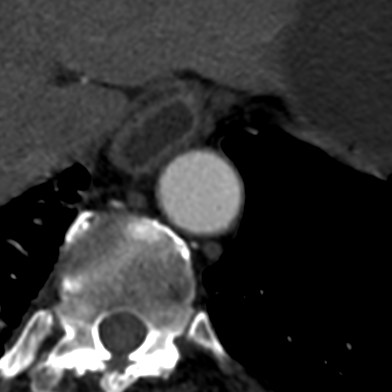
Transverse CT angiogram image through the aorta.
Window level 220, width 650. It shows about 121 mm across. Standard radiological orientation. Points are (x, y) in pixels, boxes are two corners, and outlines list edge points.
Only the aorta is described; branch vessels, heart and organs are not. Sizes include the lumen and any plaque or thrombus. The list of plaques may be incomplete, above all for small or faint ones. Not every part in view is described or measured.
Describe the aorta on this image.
Aorta: (157, 149)-(241, 233)
- finding: no aneurysm, dissection or stenosis
- size: 27 x 25 mm